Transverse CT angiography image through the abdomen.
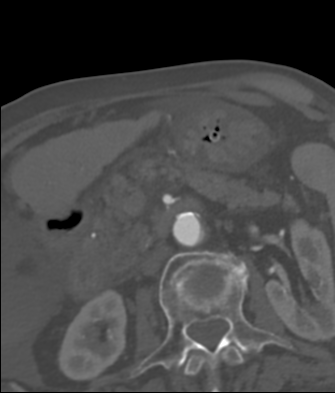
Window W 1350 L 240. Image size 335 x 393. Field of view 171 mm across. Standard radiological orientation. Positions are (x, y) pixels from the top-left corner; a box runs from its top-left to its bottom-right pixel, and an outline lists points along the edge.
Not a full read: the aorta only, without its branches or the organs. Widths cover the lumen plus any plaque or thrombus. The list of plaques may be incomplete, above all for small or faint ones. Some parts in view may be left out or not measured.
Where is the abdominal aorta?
Outline (182, 212) (198, 212) (202, 216) (207, 227) (207, 235) (200, 243) (182, 244) (174, 236) (173, 225) (177, 216).
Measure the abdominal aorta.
Diameter about 18 mm.
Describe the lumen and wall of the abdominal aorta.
Contrast-filled lumen: outline (190, 216) (195, 216) (198, 220) (202, 235) (193, 245) (186, 245) (174, 236) (173, 225) (177, 219). Non-calcified wall material: (203, 227), on the left side. Calcified plaque: (189, 214), on the anterior side.
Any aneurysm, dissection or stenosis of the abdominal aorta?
Not aneurysmal, dissected or narrowed.